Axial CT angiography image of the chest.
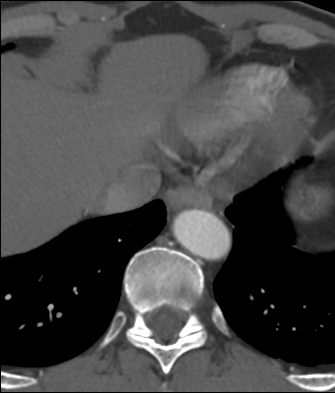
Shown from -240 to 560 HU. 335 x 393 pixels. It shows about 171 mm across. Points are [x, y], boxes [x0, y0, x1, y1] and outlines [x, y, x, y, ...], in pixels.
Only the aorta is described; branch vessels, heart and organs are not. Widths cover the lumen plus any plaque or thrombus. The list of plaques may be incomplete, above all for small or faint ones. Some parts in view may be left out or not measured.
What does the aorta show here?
Descending aorta: [174, 211, 228, 257]
- finding: unremarkable
- size: short axis about 22 mm (oblique cut)
- lumen: about 320 HU